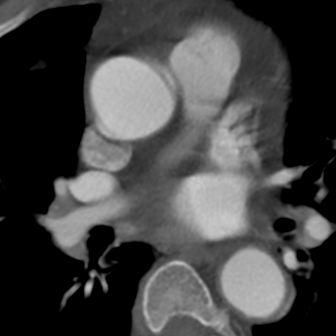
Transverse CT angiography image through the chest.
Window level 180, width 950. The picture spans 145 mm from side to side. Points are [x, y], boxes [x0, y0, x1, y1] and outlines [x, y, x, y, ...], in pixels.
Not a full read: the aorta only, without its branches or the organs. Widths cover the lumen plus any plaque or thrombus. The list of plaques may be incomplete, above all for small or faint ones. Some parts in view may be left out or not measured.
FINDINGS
Proximal ascending aorta outline [115, 59, 128, 59, 144, 64, 157, 75, 170, 99, 168, 116, 146, 136, 109, 138, 101, 132, 101, 121, 91, 100, 91, 82, 102, 64]: borderline calibre; not dissected or narrowed, diameter about 35 mm. Patent lumen: about 380 HU.
Descending thoracic aorta outline [237, 242, 258, 243, 268, 253, 276, 256, 285, 270, 289, 301, 283, 307, 282, 313, 272, 320, 249, 320, 236, 314, 220, 291, 217, 284, 220, 259, 225, 250]: no dissection or stenosis seen; the true width is hard to judge on this cut, short axis about 29 mm (oblique cut). Patent lumen: outline [247, 246, 264, 251, 279, 267, 285, 279, 286, 290, 282, 304, 267, 317, 246, 317, 227, 301, 220, 288, 220, 273, 224, 265, 234, 253]. Non-calcified plaque or thrombus: [231, 250], along the right anterior wall.
Summary:
Borderline calibre of the proximal ascending aorta. Non-calcified plaque or thrombus.